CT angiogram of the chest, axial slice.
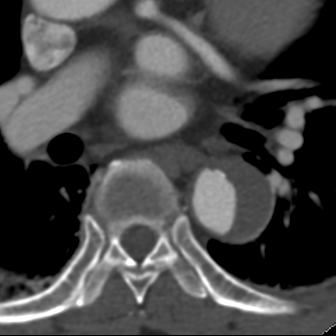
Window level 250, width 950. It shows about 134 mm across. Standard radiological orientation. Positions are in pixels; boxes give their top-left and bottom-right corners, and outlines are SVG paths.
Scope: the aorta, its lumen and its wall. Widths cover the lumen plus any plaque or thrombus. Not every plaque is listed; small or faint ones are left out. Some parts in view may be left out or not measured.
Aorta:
Descending aorta x1=190 y1=159 x2=271 y2=241: non-enhancing wall thickening beside a narrowed lumen, diameter about 33 mm. Contrast-filled lumen: outline M206 169L212 172V176L223 175L234 190L233 222L222 234L207 227L193 207L197 179Z, on the right side, 40% of the cross-section, about 390 HU. Wall thickening: (x=252, y=200), along the left wall.
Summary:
Non-enhancing wall thickening of the descending aorta.